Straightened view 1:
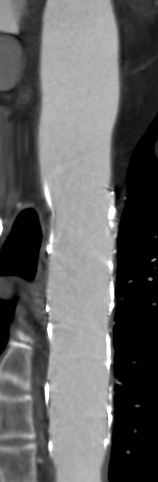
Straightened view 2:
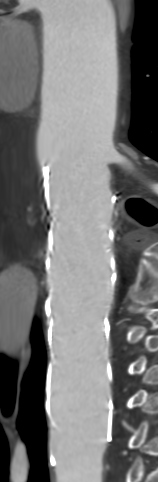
CT angiography: the aorta straightened along its center line, two perpendicular views.
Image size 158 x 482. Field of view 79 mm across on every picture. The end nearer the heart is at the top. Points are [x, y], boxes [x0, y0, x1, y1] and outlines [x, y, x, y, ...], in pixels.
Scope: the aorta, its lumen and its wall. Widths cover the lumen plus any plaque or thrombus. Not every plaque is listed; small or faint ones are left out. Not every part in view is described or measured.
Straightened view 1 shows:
Aorta from the ascending part to the descending thoracic part [38, 0, 119, 481]: mildly dilated in the arch, up to about 39 mm wide on this picture. A stent is in place; its struts show as bright spots around the lumen.
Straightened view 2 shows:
Aorta from the ascending part to the descending thoracic part [19, 0, 120, 481]: mild dilatation in the arch, up to about 38 mm wide on this picture. A stent is in place; its struts show as bright spots around the lumen.
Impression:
Mild dilatation of the aortic arch.